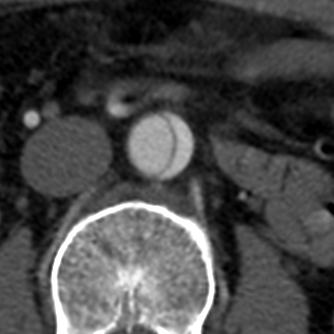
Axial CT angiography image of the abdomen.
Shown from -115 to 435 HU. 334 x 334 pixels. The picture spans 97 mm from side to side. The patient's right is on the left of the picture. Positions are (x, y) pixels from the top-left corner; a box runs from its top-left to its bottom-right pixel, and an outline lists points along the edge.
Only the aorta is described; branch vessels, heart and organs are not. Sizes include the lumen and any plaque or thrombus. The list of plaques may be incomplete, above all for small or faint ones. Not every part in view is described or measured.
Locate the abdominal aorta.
Outline (154, 116) (177, 116) (191, 134) (189, 160) (174, 175) (142, 170) (130, 156) (133, 130).
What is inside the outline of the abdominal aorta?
True lumen: outline (154, 116) (166, 121) (173, 135) (173, 147) (166, 170) (147, 172) (130, 156) (130, 137) (143, 120), on the right side, near 240 HU. False lumen: outline (169, 116) (177, 116) (191, 134) (189, 160) (174, 175) (166, 173) (176, 151) (176, 135) (167, 126), along the left wall, near 270 HU.
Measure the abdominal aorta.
Measuring 18 by 18 mm.
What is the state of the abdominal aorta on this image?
Dissection.